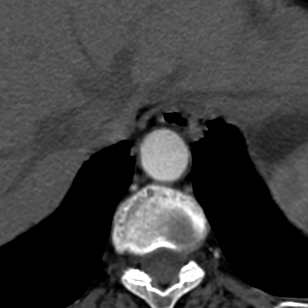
CT angiogram of the aorta, axial slice.
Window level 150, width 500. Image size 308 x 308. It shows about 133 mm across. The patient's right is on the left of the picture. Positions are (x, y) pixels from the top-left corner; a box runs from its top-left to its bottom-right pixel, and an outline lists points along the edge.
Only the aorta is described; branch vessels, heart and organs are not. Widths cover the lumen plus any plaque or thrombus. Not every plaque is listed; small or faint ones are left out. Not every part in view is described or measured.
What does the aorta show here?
Aorta (142, 131)-(186, 178): no aneurysm, dissection or stenosis, diameter about 20 mm.